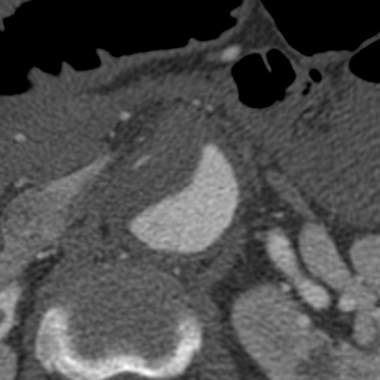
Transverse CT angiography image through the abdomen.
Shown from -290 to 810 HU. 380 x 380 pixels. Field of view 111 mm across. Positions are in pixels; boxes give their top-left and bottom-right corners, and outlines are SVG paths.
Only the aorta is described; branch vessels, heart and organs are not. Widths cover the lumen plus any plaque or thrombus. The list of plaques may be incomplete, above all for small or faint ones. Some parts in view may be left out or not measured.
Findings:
Abdominal aorta x1=114 y1=132 x2=244 y2=260: aneurysmal dilatation, about 38 mm across. Patent lumen: outline M206 146H214L223 155L236 183L237 204L230 222L199 251L153 248L139 239L132 222L164 199H174L194 181Z, on the left posterior side, near 410 HU. Non-calcified plaque or thrombus: outline M169 132H197L215 143L202 149L193 181L175 196L142 211L131 222V229L152 249L193 252L190 260H167L137 246L123 230L114 207V183L123 160Z, on the right anterior side; outline M219 145L224 153H230L239 169L244 206L230 236L209 252L206 247L231 222L238 204V183L224 153L217 151Z, along the left wall.
Conclusion:
Aneurysm of the abdominal aorta. Non-calcified plaque or thrombus.